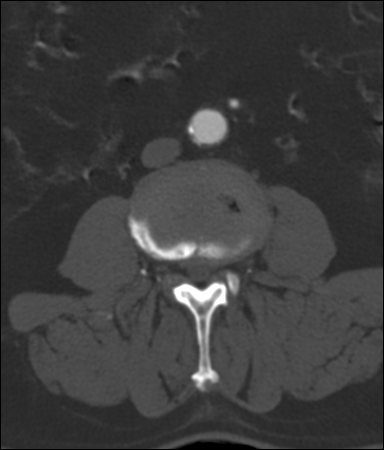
Transverse CT angiogram image through the abdomen.
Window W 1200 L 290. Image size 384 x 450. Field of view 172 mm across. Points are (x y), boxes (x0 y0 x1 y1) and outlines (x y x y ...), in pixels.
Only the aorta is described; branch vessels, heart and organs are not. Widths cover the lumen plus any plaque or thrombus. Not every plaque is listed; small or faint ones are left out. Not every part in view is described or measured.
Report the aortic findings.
Abdominal aorta outline (201 110 215 110 225 118 227 131 220 141 197 143 189 134 191 118): no aneurysm, dissection or stenosis, measuring 18 by 15 mm. Contrast-filled lumen: near 470 HU. Calcified plaque: (191 130), on the right side.